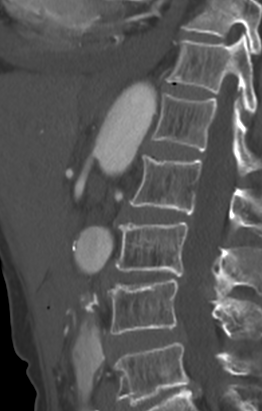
Sagittal CT angiography reformat of the abdominal aorta.
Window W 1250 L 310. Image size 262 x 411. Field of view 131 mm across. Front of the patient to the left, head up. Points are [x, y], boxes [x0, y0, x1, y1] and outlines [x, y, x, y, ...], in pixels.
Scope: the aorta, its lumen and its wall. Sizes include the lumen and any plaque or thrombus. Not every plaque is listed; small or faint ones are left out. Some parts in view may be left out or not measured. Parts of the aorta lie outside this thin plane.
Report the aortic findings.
[{"segment": "aorta from the diaphragm to the abdominal part", "location": "[90, 81, 156, 174]", "finding": "single lumen, without aneurysm or stenosis", "size": "greatest width here about 22 mm"},
{"segment": "abdominal aorta", "location": "[71, 226, 112, 273]", "finding": "single lumen, without aneurysm or stenosis", "size": "up to about 18 mm wide on this picture", "calcified plaque": "[74, 248]"},
{"segment": "abdominal aorta", "location": "[73, 295, 104, 376]", "finding": "single lumen, without aneurysm or stenosis", "size": "up to about 16 mm wide on this picture", "calcified plaque": "[88, 307]"}]